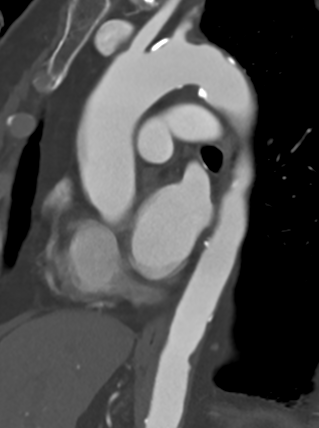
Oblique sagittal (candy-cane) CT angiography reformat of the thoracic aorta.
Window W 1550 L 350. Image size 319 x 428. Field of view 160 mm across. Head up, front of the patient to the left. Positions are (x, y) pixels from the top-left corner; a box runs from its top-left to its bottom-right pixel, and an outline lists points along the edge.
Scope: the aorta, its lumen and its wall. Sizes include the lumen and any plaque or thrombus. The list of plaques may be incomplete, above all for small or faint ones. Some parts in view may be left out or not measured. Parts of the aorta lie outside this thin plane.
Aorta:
Aorta from the ascending part to the descending thoracic part outline (164, 38) (207, 43) (234, 59) (252, 96) (249, 131) (243, 138) (223, 111) (197, 93) (194, 84) (185, 84) (158, 98) (131, 131) (135, 133) (132, 145) (135, 147) (134, 177) (81, 177) (76, 140) (88, 96) (120, 52) (128, 47) (154, 45): not aneurysmal, dissected or narrowed, greatest width here about 30 mm. Calcified plaque: (156, 46); (201, 92); (231, 61).
Aorta from the descending thoracic part to the diaphragm outline (244, 145) (244, 154) (249, 154) (251, 177) (247, 186) (249, 192) (244, 194) (243, 237) (211, 319) (192, 352) (195, 355) (189, 364) (180, 427) (144, 427) (169, 325) (205, 247) (204, 241) (218, 223) (221, 198) (229, 189) (226, 184) (228, 171) (236, 168): no aneurysm, dissection or stenosis, greatest width here about 18 mm. Non-calcified plaque or thrombus: (231, 174), near 80 HU.
Conclusion:
No aneurysm, dissection or stenosis here. Atherosclerosis, with calcified plaque and non-calcified plaque or thrombus.